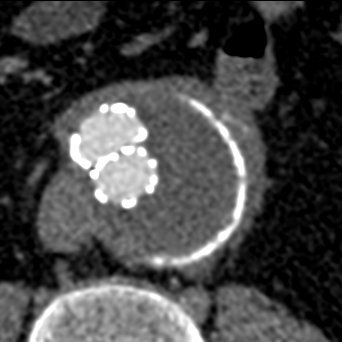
Axial CT angiography image of the abdomen.
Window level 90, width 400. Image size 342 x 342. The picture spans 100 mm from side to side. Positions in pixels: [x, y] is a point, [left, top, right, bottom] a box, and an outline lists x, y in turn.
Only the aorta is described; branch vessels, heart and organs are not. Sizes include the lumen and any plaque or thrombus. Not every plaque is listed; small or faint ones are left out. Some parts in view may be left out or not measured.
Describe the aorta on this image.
Abdominal aorta outline [143, 87, 167, 87, 207, 106, 224, 123, 242, 152, 242, 215, 233, 231, 210, 254, 187, 263, 156, 263, 130, 254, 93, 221, 77, 194, 75, 168, 80, 159, 82, 132, 99, 110]: aneurysmal, about 50 mm across. Lumen: outline [97, 112, 124, 113, 135, 117, 138, 125, 134, 142, 121, 144, 117, 151, 101, 153, 91, 161, 82, 157, 80, 145, 82, 132], on the right anterior side; outline [135, 153, 145, 159, 153, 172, 138, 197, 129, 194, 114, 201, 96, 182, 100, 169, 122, 154], on the right side. Non-calcified plaque or thrombus: outline [143, 87, 177, 90, 210, 117, 226, 136, 237, 170, 228, 222, 212, 240, 181, 257, 130, 254, 93, 221, 77, 194, 77, 167, 88, 168, 96, 186, 92, 193, 103, 205, 109, 199, 133, 207, 153, 187, 158, 162, 143, 144, 149, 134, 137, 111, 121, 99]. Calcified plaque: [239, 161], on the left side. Bright stent struts ring the lumen.